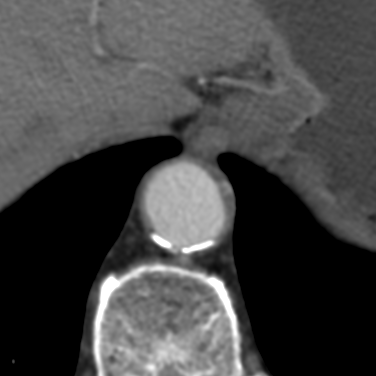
Transverse CT angiography image through the aorta.
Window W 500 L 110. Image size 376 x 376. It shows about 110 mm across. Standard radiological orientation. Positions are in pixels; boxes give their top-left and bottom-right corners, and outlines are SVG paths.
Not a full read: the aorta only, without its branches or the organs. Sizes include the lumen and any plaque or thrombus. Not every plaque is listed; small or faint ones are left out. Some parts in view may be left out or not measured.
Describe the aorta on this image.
Aorta: x1=140 y1=156 x2=231 y2=252
- finding: no aneurysm, dissection or stenosis
- size: measuring 29 by 26 mm
- patent lumen: (x=184, y=204)
- non-calcified wall material: outline M177 156L203 158L222 172L231 191L229 217H223L218 188L207 173L192 162L170 164L169 160Z, on the left anterior side, near 50 HU
- calcified plaque: (x=163, y=243), on the right posterior side; (x=196, y=247), on the posterior side